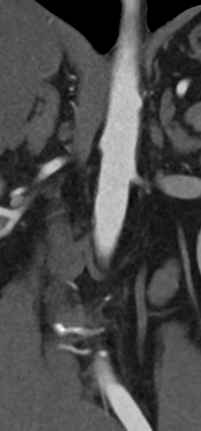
CT angiogram of the abdomen, coronal view.
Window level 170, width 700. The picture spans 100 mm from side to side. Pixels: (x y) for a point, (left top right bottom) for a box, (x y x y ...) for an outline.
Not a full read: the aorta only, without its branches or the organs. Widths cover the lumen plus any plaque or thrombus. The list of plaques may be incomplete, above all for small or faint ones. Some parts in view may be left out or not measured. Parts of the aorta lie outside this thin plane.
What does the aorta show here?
Aorta from the diaphragm to the abdominal part outline (123 40 134 42 135 84 141 86 137 89 141 105 137 112 134 149 135 179 127 184 125 213 114 245 108 254 99 254 95 237 95 203 103 159 100 140 107 124 113 70): single lumen, without aneurysm or stenosis, greatest width here about 17 mm.